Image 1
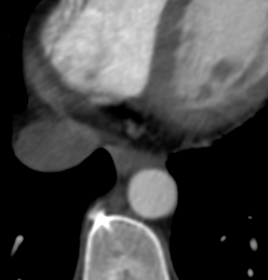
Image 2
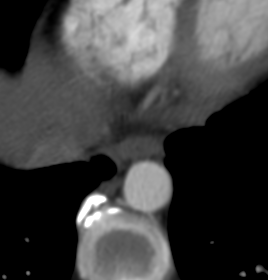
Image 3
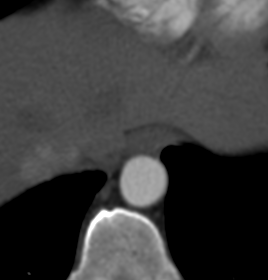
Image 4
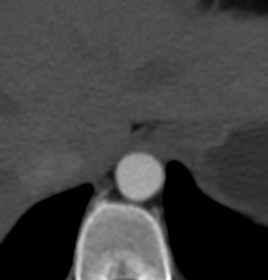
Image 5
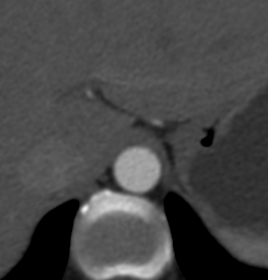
CT angiogram of the aorta, axial stack going downward.
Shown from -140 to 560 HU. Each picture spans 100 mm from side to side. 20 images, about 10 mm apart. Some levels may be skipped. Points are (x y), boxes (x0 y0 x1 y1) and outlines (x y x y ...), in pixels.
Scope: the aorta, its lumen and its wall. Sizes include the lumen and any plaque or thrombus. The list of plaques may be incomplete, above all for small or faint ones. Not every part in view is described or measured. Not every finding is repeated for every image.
Image 3. Aorta (122 157 164 204): normal, about 17 mm across.
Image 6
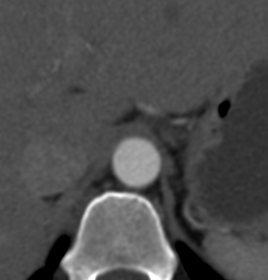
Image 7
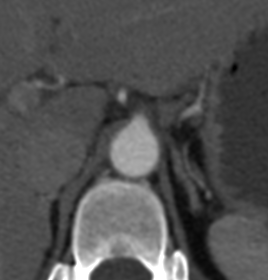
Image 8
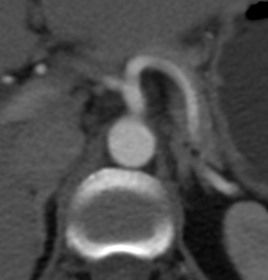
Image 7. Aorta (111 119 157 176): unremarkable, measuring 21 by 17 mm.
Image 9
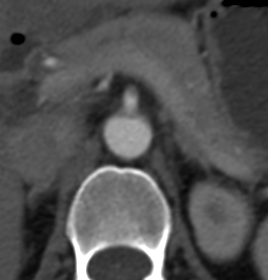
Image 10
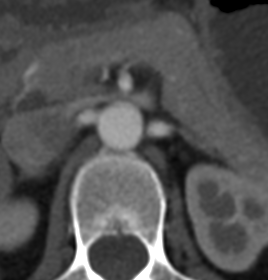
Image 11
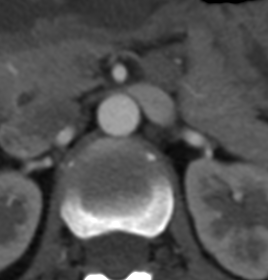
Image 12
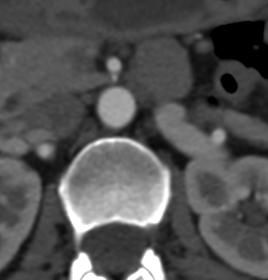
Image 12. Abdominal aorta (99 89 134 126): normal, about 14 mm across.
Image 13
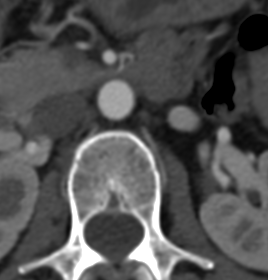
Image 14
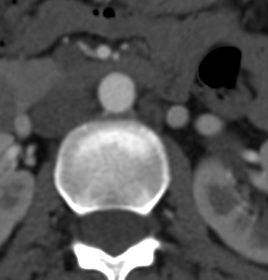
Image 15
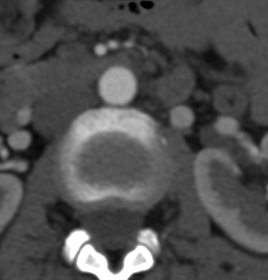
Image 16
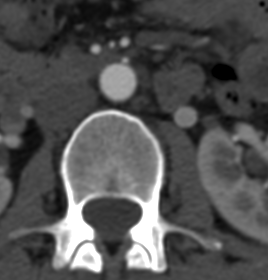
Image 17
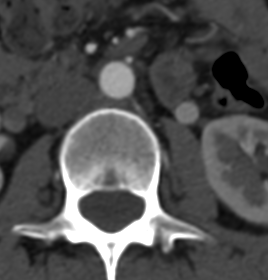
Image 16. Abdominal aorta (101 64 134 99): normal, about 13 mm across.
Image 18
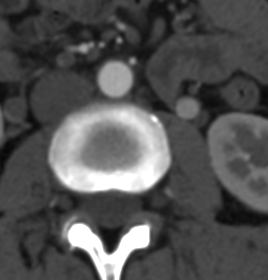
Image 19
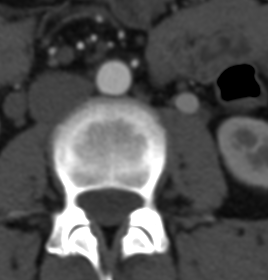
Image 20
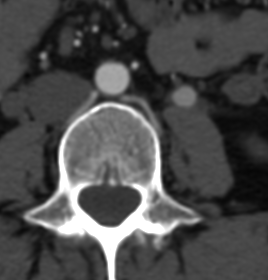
Image 18. Abdominal aorta (99 62 130 95): unremarkable, 13 x 12 mm.
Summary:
Normal aorta on these images.